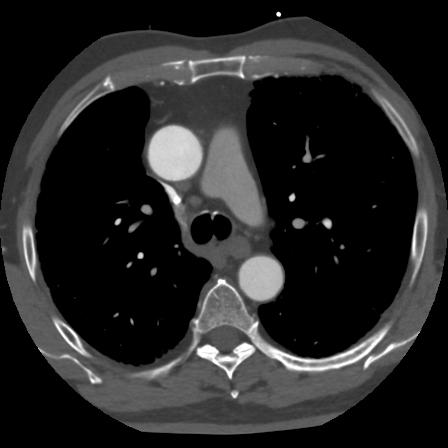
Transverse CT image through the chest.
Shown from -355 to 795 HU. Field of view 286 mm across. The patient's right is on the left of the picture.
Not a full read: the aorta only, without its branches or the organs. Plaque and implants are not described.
In view: ascending aorta and descending thoracic aorta.
Conclusion:
This is an arterial-phase CT angiogram. The aortic blood measures about 570 HU. No aneurysm or dissection.